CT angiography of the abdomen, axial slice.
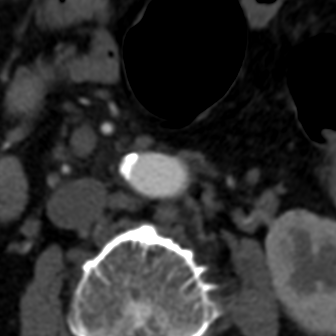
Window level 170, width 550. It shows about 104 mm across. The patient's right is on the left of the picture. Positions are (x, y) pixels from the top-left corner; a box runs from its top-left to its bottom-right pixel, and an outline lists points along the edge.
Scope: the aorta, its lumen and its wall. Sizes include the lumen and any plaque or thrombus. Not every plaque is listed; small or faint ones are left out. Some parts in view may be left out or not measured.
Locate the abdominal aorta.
(123, 151)-(187, 196).
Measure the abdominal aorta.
About 14 mm wide, cut at a slant.
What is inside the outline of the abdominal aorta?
Contrast-filled lumen: near 260 HU. Wall calcification: (132, 157), along the right anterior wall.
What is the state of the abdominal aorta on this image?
Single lumen, without aneurysm or stenosis.